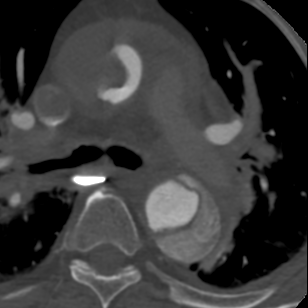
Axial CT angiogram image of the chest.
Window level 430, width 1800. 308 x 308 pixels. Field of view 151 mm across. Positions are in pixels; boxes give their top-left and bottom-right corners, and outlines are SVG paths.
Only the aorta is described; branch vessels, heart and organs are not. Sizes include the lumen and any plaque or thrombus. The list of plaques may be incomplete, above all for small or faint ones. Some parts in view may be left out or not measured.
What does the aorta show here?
Ascending aorta outline M99 19L120 21L133 29L143 40L150 61L149 77L139 95L128 105L107 112L87 109L74 101L62 87L57 69L58 53L68 35L79 25Z: dissected, with a true and a false lumen, about 46 mm across. True lumen: outline M116 44H126L136 51L141 59L142 71L138 87L134 92L124 101L111 103L98 96L99 88H118L121 95L129 91L124 86L127 78L125 66L112 52Z, on the left posterior side. False lumen: (x=85, y=60), around most of the circumference, near 60 HU.
Descending thoracic aorta outline M179 175H188L207 190L216 199L222 215L218 239L207 254L195 260H180L169 256L152 238L147 222V196L157 185L173 180Z: dissection, short axis about 36 mm (oblique cut). True lumen: (x=170, y=205), along the right anterior wall. False lumen: outline M201 189L207 190L220 206L222 215L220 235L212 249L201 258L176 259L169 256L155 242L151 234L165 229L173 230L188 223L196 214L199 206L197 191Z, along the left posterior wall, about 300 HU.
Stanford type A dissection, since it involves the ascending aorta.